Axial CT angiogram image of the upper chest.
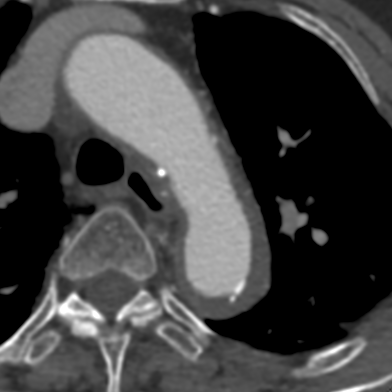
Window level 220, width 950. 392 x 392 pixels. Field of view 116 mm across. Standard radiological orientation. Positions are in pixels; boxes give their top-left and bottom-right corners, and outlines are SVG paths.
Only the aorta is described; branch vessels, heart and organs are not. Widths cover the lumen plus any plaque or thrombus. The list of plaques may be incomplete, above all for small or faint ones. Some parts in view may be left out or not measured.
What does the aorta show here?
Aortic arch outline M92 35H122L138 42L181 78L199 110L224 132L236 174L263 221L269 254L267 282L244 311L212 318L191 306L182 292L173 261L178 236L176 200L158 187L151 173L120 138L97 124L70 95L65 83L67 60Z: no aneurysm, dissection or stenosis, cut lengthwise, about 28 mm wide. Contrast-filled lumen: outline M93 35L133 39L165 62L193 94L249 230V270L228 293L205 295L187 279L185 257L204 260L207 238L199 230L193 245L185 247L187 211L164 166L97 124L70 94L67 61Z, near 380 HU. Non-calcified plaque or thrombus: (x=149, y=164); (x=164, y=184); (x=219, y=305). Wall calcification: (x=161, y=172); (x=238, y=288).